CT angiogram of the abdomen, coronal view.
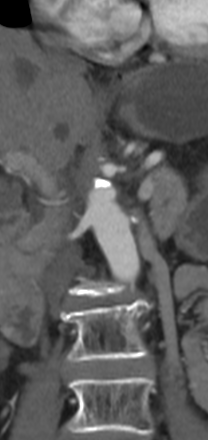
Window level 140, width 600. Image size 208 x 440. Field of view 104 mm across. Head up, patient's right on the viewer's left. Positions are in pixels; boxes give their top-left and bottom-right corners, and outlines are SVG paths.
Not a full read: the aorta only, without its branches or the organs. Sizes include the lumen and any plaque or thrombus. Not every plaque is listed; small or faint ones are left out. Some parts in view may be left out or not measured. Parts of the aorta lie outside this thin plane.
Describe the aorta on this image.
Abdominal aorta outline M90 178H103L110 183H115L114 201L125 211L123 213L126 226L134 240L138 258V269L134 279H121L113 273L95 230L91 227L90 216L87 212L91 189L87 187V180Z: not aneurysmal, dissected or narrowed, cut off-center by this plane. Calcified plaque: (x=102, y=183).